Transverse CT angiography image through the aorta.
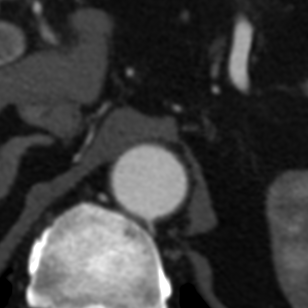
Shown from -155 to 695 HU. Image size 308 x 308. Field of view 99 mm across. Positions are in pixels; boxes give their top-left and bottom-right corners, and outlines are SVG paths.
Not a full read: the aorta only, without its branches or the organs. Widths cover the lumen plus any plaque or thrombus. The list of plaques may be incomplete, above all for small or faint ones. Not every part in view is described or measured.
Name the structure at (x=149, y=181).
Contrast-filled lumen of the aorta.
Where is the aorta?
x1=111 y1=144 x2=186 y2=218.
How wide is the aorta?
25 x 23 mm.
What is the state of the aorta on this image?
Single lumen, without aneurysm or stenosis.
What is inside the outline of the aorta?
Contrast-filled lumen: near 410 HU.